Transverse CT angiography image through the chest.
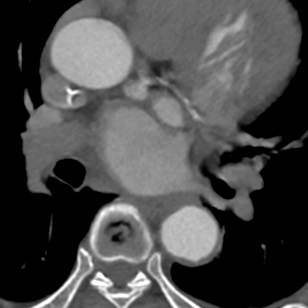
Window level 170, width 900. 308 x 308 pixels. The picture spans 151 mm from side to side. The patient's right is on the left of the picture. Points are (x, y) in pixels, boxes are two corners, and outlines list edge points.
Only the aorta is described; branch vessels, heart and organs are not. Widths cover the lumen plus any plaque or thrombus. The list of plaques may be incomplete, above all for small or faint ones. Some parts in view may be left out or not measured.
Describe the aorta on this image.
Ascending aorta (51, 18)-(131, 87): single lumen, without aneurysm or stenosis, about 34 mm wide, cut at a slant. Patent lumen: about 350 HU.
Descending aorta (162, 206)-(216, 260): no aneurysm, dissection or stenosis, diameter about 27 mm.